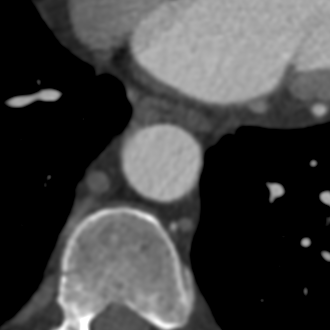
Transverse CT angiogram image through the chest.
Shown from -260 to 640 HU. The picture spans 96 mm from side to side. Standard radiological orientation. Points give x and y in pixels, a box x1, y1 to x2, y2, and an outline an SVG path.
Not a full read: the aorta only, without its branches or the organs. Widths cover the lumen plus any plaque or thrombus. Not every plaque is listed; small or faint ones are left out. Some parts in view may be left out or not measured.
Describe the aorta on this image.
Descending thoracic aorta outline M155 125L178 127L200 151L193 183L171 200L143 195L125 172L129 139L140 129Z: no aneurysm, dissection or stenosis, 22 x 22 mm.